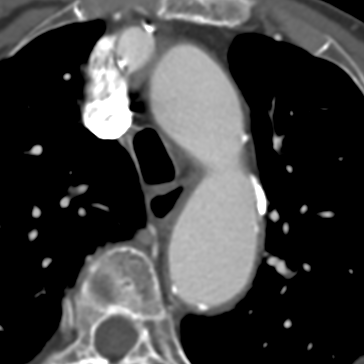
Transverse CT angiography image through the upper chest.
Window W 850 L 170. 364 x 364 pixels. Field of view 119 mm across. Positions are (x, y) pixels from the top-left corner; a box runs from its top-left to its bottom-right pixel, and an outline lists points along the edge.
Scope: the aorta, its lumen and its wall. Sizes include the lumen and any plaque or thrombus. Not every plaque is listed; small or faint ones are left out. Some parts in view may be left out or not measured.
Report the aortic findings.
Aortic arch outline (182, 45) (202, 52) (229, 83) (245, 134) (237, 165) (266, 198) (266, 216) (241, 292) (208, 311) (198, 311) (175, 296) (168, 277) (175, 226) (207, 175) (205, 164) (158, 120) (152, 97) (154, 72): not aneurysmal, dissected or narrowed, cut lengthwise, about 27 mm wide. Calcified plaque: (174, 289); (202, 306); (244, 138); (261, 207).